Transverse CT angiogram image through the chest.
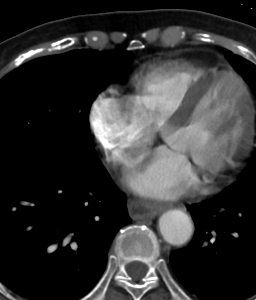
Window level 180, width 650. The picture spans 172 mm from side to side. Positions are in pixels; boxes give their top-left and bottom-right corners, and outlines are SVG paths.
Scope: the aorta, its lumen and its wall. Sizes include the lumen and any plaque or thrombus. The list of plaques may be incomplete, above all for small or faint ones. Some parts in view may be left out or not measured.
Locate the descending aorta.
Outline M169 210H180L184 212L188 216L191 224L190 235L180 244H174L161 238L157 232L158 220Z.
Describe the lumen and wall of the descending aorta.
Patent lumen: near 300 HU.
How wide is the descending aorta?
24 x 23 mm.
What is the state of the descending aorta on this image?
No aneurysm, dissection or stenosis.